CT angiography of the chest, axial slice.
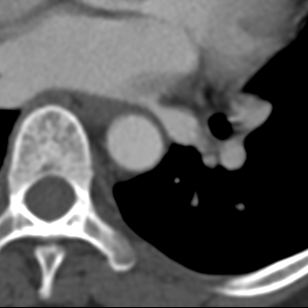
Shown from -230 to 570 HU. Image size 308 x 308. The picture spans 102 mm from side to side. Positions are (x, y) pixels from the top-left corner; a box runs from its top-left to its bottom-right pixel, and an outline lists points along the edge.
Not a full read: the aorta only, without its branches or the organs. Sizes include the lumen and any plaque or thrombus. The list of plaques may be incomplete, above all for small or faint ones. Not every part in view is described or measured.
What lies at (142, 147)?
Lumen of the descending thoracic aorta.
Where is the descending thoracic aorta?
Outline (126, 119) (143, 119) (158, 136) (156, 157) (148, 165) (129, 167) (111, 149) (111, 134).
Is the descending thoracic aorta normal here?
Unremarkable.
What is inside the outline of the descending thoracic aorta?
Lumen: about 300 HU.
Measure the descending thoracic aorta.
About 16 mm across.